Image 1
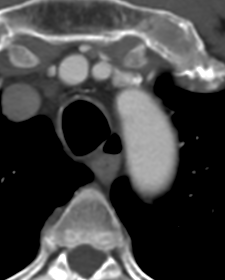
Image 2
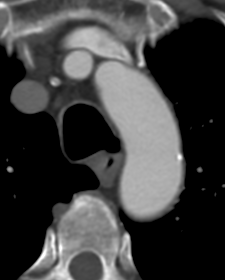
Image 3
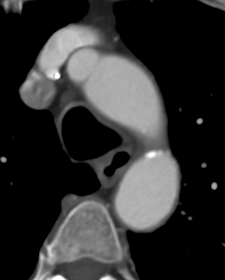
CT angiogram of the aorta, axial stack going downward.
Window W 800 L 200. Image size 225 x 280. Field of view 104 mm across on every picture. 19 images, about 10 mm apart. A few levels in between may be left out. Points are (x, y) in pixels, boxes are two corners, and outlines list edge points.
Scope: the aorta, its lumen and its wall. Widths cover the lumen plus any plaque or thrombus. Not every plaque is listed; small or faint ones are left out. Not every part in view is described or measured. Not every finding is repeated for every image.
Image 1. Aortic arch outline (128, 93) (142, 93) (156, 108) (169, 131) (172, 141) (170, 166) (163, 180) (156, 185) (143, 185) (132, 171) (125, 134) (125, 119) (119, 109) (119, 98): no aneurysm, dissection or stenosis, cut lengthwise, about 20 mm wide.
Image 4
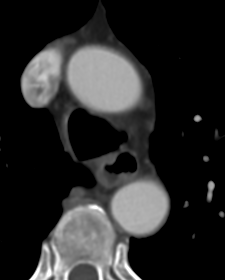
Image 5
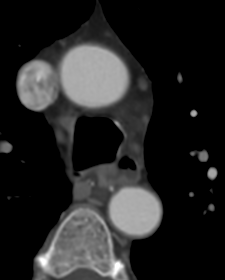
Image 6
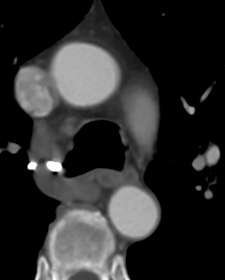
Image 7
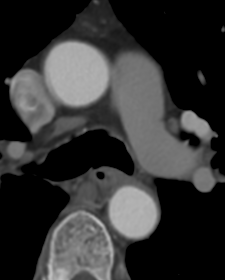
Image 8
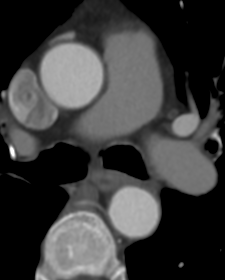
Image 6. Ascending aorta outline (73, 44) (89, 45) (101, 50) (111, 62) (114, 84) (103, 98) (95, 102) (75, 104) (69, 101) (58, 87) (55, 77) (58, 53): not aneurysmal, dissected or narrowed, about 28 mm across. Descending thoracic aorta outline (122, 188) (135, 188) (153, 203) (156, 217) (153, 225) (144, 234) (125, 234) (112, 219) (110, 205) (113, 197): single lumen, without aneurysm or stenosis, diameter about 22 mm.
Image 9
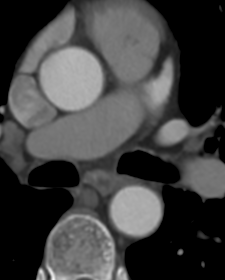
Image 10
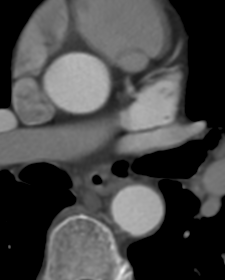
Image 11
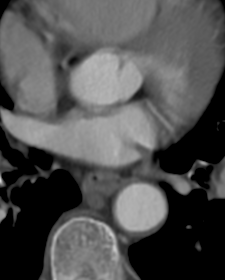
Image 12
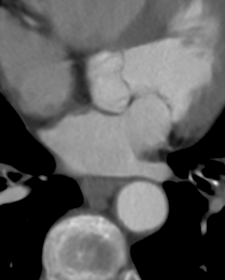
Image 12. Descending thoracic aorta outline (135, 183) (150, 184) (156, 187) (163, 197) (163, 216) (150, 228) (132, 229) (119, 215) (120, 193): not aneurysmal, dissected or narrowed, 22 x 21 mm.
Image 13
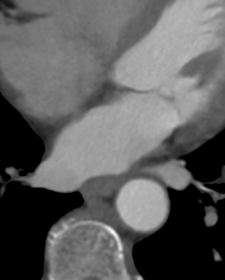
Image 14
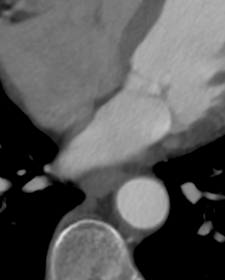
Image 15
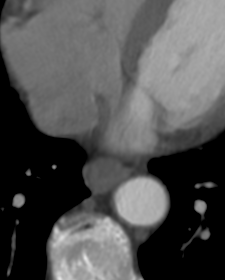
Image 13. Descending thoracic aorta outline (135, 180) (153, 183) (163, 194) (163, 216) (150, 228) (135, 228) (120, 214) (119, 194) (126, 184): not aneurysmal, dissected or narrowed, measuring 23 by 22 mm.
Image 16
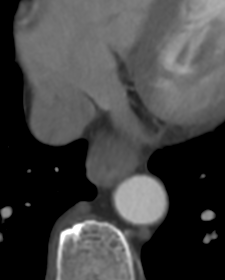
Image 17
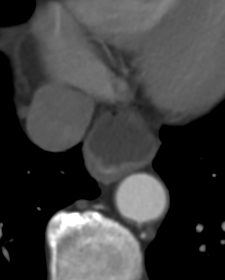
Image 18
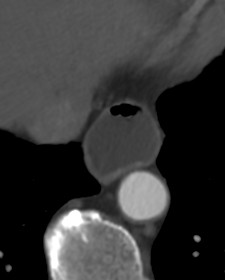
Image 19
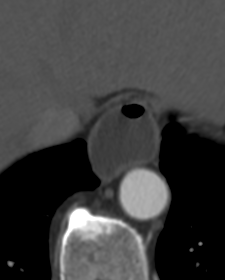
Image 16. Descending thoracic aorta outline (135, 177) (145, 177) (154, 181) (163, 194) (160, 213) (151, 221) (135, 222) (127, 218) (116, 204) (116, 194) (119, 189): single lumen, without aneurysm or stenosis, 22 x 21 mm.
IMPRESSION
No aneurysm, dissection or stenosis on these images. Atherosclerosis, with aortic wall calcification.